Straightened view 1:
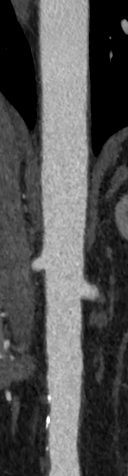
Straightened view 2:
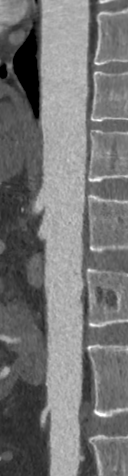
CT angiogram: the aorta straightened along its center line, two perpendicular views.
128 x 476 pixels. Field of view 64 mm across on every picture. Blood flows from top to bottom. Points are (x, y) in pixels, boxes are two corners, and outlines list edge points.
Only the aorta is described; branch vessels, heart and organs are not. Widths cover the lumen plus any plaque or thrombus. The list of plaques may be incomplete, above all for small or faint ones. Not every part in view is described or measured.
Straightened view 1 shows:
Aorta from the descending thoracic part to the abdominal part (40, 0)-(88, 475): no aneurysm, dissection or stenosis, up to about 23 mm wide on this picture. Wall calcification: (48, 420); (49, 397).
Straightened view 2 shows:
Aorta from the descending thoracic part to the abdominal part (39, 0)-(89, 475): not aneurysmal, dissected or narrowed, greatest width here about 23 mm.
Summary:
No aneurysm, dissection or stenosis here. Atherosclerosis, with calcified plaque.